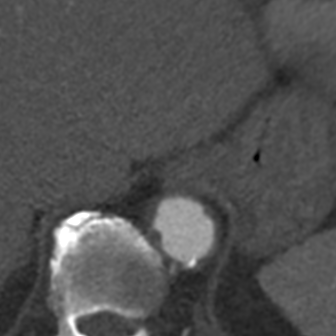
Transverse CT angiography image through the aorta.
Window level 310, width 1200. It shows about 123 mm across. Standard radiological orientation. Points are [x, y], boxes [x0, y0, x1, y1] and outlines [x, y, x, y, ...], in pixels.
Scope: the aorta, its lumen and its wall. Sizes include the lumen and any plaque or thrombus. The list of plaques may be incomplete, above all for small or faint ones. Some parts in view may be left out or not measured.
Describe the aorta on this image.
Aorta: outline [168, 197, 199, 200, 223, 222, 225, 243, 208, 265, 182, 272, 164, 259, 153, 245, 151, 224, 158, 205]
- finding: single lumen, without aneurysm or stenosis
- size: about 26 mm wide, cut at a slant
- contrast-filled lumen: [185, 228], near 460 HU
- non-calcified wall material: outline [152, 228, 159, 233, 159, 244, 165, 254, 175, 260, 174, 263, 164, 259, 153, 245], on the right posterior side; outline [205, 205, 223, 222, 225, 243, 221, 252, 208, 265, 201, 267, 198, 260, 210, 251, 215, 241, 215, 224, 204, 212], on the left side
- calcified plaque: [192, 262], along the posterior wall